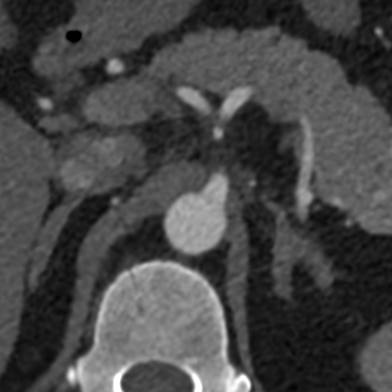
CT angiogram of the aorta, axial slice.
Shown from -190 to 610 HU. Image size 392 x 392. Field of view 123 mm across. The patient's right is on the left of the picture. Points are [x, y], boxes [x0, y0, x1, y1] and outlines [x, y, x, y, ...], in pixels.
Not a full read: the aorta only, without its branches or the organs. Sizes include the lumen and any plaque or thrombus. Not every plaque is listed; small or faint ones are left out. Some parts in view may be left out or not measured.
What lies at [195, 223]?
Patent lumen of the aorta.
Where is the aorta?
Outline [208, 184, 217, 184, 224, 191, 224, 229, 210, 247, 198, 253, 182, 251, 167, 236, 167, 212, 182, 195, 199, 195].
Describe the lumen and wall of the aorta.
Patent lumen: about 310 HU.
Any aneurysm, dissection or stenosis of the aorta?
Normal.
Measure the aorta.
Short axis about 18 mm (oblique cut).